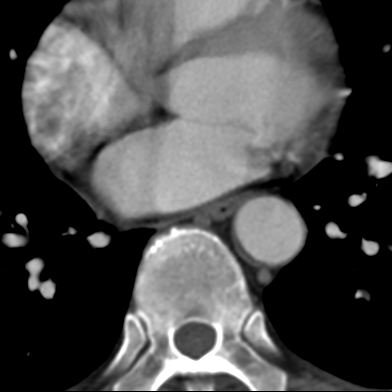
Axial CT angiography image of the chest.
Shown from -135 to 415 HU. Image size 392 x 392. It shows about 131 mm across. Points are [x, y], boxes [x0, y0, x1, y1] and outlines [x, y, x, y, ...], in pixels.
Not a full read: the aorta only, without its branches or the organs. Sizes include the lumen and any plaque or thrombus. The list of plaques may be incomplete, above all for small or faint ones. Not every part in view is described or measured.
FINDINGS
Descending aorta [232, 196, 305, 269]: not aneurysmal, dissected or narrowed, measuring 25 by 23 mm.
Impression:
No aneurysm, dissection or stenosis here.